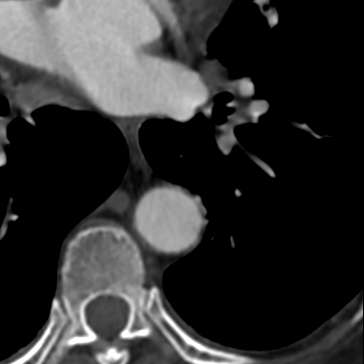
Axial CT angiography image of the chest.
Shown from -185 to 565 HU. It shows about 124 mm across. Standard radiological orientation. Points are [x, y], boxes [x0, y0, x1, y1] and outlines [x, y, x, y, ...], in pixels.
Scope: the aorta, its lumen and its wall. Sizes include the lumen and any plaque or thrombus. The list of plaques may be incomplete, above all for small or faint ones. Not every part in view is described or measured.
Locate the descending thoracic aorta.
[136, 188, 200, 248].
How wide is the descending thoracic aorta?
Diameter about 22 mm.
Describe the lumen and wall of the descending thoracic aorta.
Contrast-filled lumen: about 280 HU.
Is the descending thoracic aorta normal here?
Not aneurysmal, dissected or narrowed.